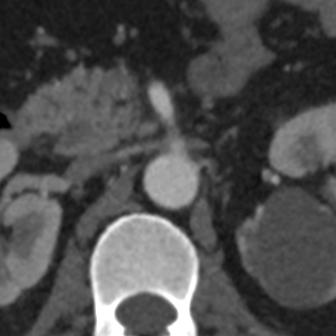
Axial CT angiogram image of the abdomen.
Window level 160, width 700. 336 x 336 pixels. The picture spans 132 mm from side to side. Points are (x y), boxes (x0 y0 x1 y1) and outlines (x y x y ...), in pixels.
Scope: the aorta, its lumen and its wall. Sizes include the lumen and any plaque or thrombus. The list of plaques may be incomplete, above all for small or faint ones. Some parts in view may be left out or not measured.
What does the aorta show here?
Abdominal aorta outline (162 156 180 156 194 168 195 189 186 203 169 206 158 201 147 189 149 166): unremarkable, about 20 mm across. Contrast-filled lumen: about 260 HU.